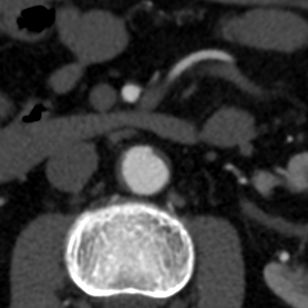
Axial CT angiography image of the abdomen.
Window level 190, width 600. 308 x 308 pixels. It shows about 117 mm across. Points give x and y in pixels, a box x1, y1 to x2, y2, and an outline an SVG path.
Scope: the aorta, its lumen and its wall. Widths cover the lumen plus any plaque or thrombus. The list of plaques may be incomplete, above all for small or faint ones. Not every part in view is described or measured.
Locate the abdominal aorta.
x1=120 y1=143 x2=170 y2=193.
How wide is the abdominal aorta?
Diameter about 20 mm.
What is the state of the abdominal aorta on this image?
Single lumen, without aneurysm or stenosis.
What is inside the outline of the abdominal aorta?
Lumen: about 310 HU. Non-calcified wall material: outline M152 143L166 153L169 166L153 154Z, along the left anterior wall.